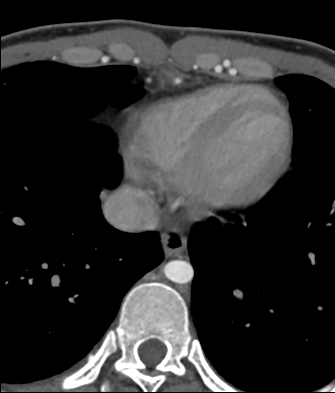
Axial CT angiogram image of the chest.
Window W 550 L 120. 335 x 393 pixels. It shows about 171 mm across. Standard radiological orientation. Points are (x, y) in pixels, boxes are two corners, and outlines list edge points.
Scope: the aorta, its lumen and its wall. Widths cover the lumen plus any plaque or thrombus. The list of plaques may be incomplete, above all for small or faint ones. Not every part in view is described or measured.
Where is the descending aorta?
(166, 261)-(192, 282).
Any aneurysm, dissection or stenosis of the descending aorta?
Not aneurysmal, dissected or narrowed.
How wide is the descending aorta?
Short axis about 11 mm (oblique cut).
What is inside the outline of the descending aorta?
Patent lumen: near 300 HU.